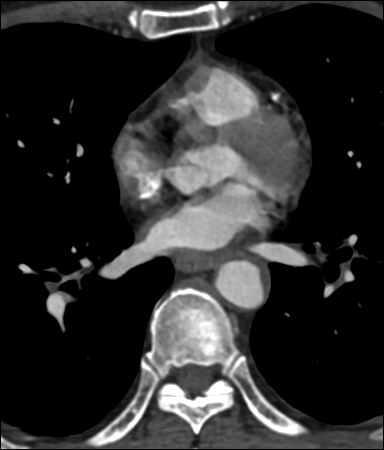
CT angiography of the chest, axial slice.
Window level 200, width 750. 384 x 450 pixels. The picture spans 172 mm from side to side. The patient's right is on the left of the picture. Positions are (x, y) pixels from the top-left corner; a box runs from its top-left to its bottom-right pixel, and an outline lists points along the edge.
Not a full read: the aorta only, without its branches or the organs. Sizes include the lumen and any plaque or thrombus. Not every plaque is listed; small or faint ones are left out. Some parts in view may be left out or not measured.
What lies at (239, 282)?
Patent lumen of the descending aorta.
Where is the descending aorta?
(216, 257)-(270, 308).
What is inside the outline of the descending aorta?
Patent lumen: outline (230, 261) (248, 261) (258, 268) (263, 297) (256, 306) (238, 306) (216, 287) (219, 270). Non-calcified plaque or thrombus: (265, 277), on the left anterior side.
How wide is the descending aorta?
About 24 mm across.
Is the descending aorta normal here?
Single lumen, without aneurysm or stenosis.